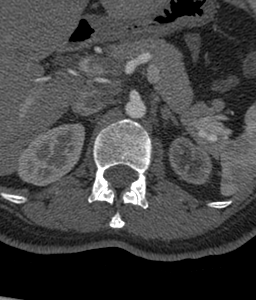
CT angiogram of the aorta, axial slice.
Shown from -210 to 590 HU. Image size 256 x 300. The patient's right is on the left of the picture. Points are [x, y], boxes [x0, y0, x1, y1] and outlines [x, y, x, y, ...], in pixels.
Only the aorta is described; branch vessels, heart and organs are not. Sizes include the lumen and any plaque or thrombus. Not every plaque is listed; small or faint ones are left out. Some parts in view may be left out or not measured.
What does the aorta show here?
Aorta: outline [131, 91, 137, 92, 145, 107, 144, 113, 140, 117, 131, 117, 126, 112, 125, 106, 130, 101]
- finding: single lumen, without aneurysm or stenosis
- patent lumen: near 290 HU